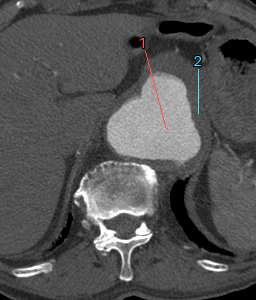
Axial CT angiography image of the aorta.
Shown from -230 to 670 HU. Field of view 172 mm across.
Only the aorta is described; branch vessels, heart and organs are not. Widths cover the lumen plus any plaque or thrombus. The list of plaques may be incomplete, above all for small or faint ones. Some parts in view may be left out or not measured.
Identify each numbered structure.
1. Contrast-filled lumen of the aorta.
2. Non-calcified plaque or thrombus in the aorta.
Aneurysm of the aorta. Non-calcified plaque or thrombus.